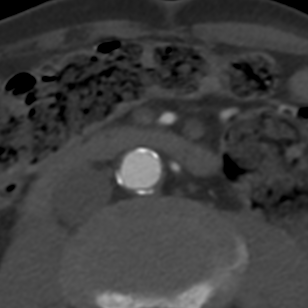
Transverse CT angiography image through the abdomen.
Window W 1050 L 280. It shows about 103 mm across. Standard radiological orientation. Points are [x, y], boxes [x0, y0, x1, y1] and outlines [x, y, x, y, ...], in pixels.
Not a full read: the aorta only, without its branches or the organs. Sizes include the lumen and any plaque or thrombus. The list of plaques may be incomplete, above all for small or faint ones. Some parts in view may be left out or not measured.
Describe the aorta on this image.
Abdominal aorta: outline [140, 145, 150, 145, 158, 151, 158, 178, 148, 196, 137, 196, 129, 186, 117, 182, 125, 158]
- finding: not aneurysmal, dissected or narrowed
- size: about 13 mm wide, cut at a slant
- patent lumen: outline [146, 151, 158, 161, 158, 178, 148, 186, 127, 186, 120, 177, 125, 158, 130, 153]
- calcified plaque: [120, 180], along the right posterior wall; [142, 150], along the anterior wall